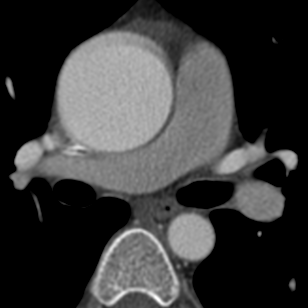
CT angiogram of the chest, axial slice.
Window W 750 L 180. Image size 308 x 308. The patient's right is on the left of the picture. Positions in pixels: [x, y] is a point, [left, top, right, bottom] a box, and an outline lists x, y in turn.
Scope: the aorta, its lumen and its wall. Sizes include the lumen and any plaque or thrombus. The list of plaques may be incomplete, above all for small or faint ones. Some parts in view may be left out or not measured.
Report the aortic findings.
Proximal ascending aorta: [57, 31, 173, 154]
- finding: aneurysm
Descending aorta: [168, 214, 214, 260]
- finding: not aneurysmal, dissected or narrowed
- contrast-filled lumen: about 290 HU